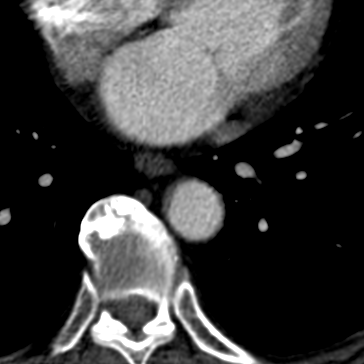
CT angiogram of the chest, axial slice.
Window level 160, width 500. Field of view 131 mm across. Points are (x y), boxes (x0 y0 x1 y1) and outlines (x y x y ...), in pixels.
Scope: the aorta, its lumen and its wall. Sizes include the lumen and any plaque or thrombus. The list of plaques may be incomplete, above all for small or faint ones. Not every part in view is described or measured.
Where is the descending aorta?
(162 179 222 239).
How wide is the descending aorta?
Diameter about 22 mm.
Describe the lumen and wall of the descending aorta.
Patent lumen: outline (192 181 207 186 220 207 220 220 205 237 183 235 169 220 169 209 177 188). Non-calcified plaque or thrombus: outline (173 185 176 190 168 215 164 217 162 196), along the right wall.
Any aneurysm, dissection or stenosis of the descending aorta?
No aneurysm, dissection or stenosis.